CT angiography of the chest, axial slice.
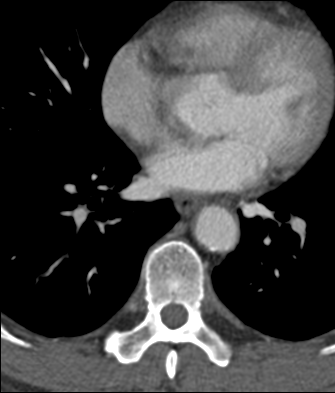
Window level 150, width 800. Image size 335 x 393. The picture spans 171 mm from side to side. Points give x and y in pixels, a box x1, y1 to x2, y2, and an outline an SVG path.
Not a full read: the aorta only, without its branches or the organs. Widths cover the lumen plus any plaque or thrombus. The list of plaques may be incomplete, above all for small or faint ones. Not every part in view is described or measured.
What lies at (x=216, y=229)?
Patent lumen of the descending thoracic aorta.
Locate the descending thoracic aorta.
x1=191 y1=206 x2=236 y2=251.
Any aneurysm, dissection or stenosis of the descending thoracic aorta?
Not aneurysmal, dissected or narrowed.
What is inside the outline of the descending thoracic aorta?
Patent lumen: near 280 HU. Non-calcified plaque or thrombus: (x=193, y=224), on the right side, near 60 HU.
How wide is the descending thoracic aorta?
Diameter about 24 mm.